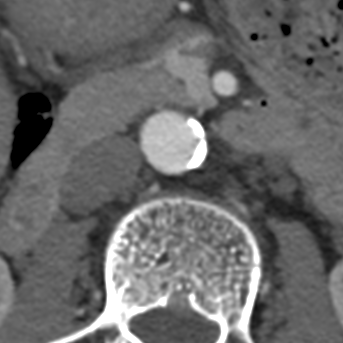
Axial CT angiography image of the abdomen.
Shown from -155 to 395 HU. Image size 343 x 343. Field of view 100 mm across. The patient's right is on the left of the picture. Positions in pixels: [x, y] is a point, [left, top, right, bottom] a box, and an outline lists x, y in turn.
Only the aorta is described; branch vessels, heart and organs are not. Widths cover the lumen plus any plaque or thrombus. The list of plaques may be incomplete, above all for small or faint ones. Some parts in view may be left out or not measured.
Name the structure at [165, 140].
Patent lumen of the abdominal aorta.
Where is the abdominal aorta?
[141, 114, 207, 172].
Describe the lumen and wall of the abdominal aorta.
Patent lumen: outline [158, 114, 179, 116, 184, 121, 182, 126, 198, 135, 196, 143, 191, 144, 193, 154, 187, 155, 184, 170, 162, 170, 144, 152, 141, 133], near 250 HU. Calcified plaque: [197, 160], along the left wall.
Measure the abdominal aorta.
20 x 17 mm.
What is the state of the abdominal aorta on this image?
Single lumen, without aneurysm or stenosis.